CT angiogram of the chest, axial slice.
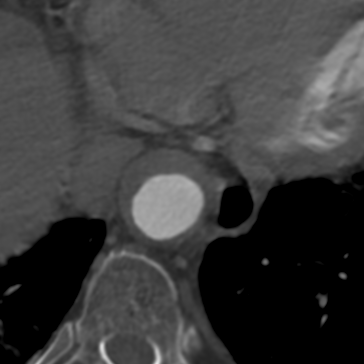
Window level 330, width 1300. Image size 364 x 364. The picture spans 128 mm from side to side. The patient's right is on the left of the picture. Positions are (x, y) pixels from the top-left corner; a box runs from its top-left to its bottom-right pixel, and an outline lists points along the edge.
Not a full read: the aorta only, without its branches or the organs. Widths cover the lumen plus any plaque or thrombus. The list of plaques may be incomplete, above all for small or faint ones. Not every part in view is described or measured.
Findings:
Descending thoracic aorta (119, 148)-(212, 244): mildly dilated, about 33 mm across. Lumen: outline (174, 172) (184, 174) (198, 184) (202, 192) (202, 208) (196, 221) (184, 231) (170, 238) (152, 238) (134, 222) (131, 212) (133, 197) (150, 176). Non-calcified wall material: (161, 162), on the anterior side, about 80 HU.
IMPRESSION
Mild dilatation of the descending thoracic aorta. Atherosclerosis, with non-calcified plaque or thrombus.